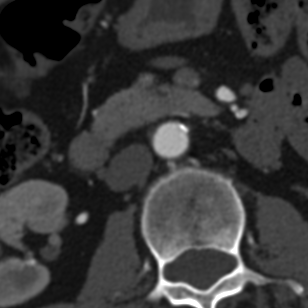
CT angiogram of the abdomen, axial slice.
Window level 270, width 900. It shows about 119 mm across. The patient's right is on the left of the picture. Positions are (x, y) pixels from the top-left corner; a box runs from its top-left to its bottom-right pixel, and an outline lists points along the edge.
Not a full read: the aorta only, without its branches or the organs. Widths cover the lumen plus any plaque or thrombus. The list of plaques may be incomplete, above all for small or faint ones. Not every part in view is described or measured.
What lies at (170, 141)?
Lumen of the abdominal aorta.
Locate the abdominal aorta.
Outline (166, 123) (182, 123) (187, 128) (187, 146) (174, 157) (165, 157) (154, 148) (154, 135).
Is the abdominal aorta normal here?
No aneurysm, dissection or stenosis.
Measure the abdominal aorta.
Measuring 15 by 13 mm.
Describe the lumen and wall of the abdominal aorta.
Lumen: near 420 HU. Calcified plaque: (182, 127), on the left anterior side.